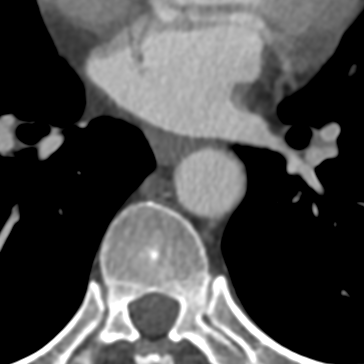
CT angiography of the chest, axial slice.
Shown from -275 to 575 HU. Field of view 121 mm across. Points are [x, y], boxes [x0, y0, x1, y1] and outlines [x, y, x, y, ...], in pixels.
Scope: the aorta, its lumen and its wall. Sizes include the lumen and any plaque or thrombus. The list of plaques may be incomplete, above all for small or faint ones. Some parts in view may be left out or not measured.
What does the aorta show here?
Descending aorta: [175, 150, 239, 213]
- finding: no aneurysm, dissection or stenosis
- size: measuring 22 by 21 mm